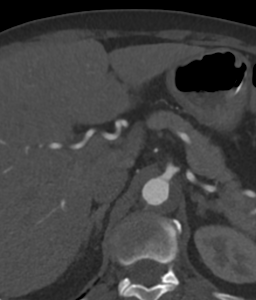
CT angiogram of the aorta, axial slice.
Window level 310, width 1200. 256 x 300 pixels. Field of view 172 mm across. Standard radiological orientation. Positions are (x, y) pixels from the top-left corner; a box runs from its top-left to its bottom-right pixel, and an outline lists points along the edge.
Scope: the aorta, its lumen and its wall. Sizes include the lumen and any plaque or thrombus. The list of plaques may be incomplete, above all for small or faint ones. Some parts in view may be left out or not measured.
Aorta:
Aorta outline (158, 176) (170, 177) (179, 188) (179, 200) (176, 205) (169, 210) (161, 211) (155, 209) (149, 205) (142, 196) (142, 189) (145, 183) (151, 178): dissected, with a true and a false lumen, diameter about 25 mm. True lumen: (155, 191), on the right anterior side. False lumen: outline (171, 179) (179, 188) (179, 200) (176, 205) (169, 210) (157, 210) (153, 207) (166, 201) (169, 196) (169, 181), along the left posterior wall, near 40 HU.
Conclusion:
Dissection of the aorta.